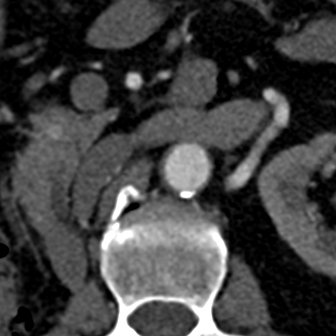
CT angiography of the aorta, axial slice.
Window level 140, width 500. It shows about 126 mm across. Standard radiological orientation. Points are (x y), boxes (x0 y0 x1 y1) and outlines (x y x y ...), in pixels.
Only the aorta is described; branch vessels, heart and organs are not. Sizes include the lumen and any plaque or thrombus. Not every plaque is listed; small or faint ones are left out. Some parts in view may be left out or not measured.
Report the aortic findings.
[{"segment": "aorta", "location": "(163 144 208 197)", "finding": "no aneurysm, dissection or stenosis", "size": "measuring 20 by 16 mm", "wall calcification": "(185 194), on the posterior side"}]